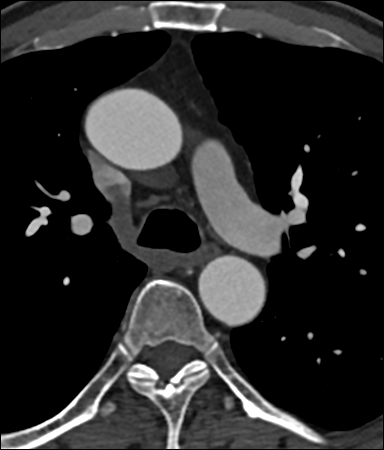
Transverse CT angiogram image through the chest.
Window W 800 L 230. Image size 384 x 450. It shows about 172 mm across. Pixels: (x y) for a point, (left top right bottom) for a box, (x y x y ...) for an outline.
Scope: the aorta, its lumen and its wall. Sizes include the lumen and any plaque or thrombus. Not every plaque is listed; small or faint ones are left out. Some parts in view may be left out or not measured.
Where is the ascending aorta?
Outline (122 90 141 90 157 98 176 117 180 130 179 149 168 161 155 167 125 167 109 159 90 140 87 134 87 117 90 110 105 96).
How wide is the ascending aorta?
About 34 mm wide, cut at a slant.
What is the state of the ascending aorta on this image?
No dissection or stenosis seen; the true width is hard to judge on this cut.
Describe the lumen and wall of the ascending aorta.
Patent lumen: about 350 HU.
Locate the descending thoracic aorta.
Outline (223 257 244 260 258 273 263 282 263 300 258 310 240 323 228 323 216 317 201 296 200 279 203 271 210 263).
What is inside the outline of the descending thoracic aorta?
Patent lumen: near 340 HU.
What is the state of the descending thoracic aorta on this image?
Not aneurysmal, dissected or narrowed.
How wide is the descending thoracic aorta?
Diameter about 29 mm.